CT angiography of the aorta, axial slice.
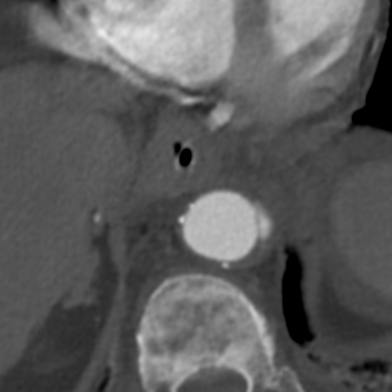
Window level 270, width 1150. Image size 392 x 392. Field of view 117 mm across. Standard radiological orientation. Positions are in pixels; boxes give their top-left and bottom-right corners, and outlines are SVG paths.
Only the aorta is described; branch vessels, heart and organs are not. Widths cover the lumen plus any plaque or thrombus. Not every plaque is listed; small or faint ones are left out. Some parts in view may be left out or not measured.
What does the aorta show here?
[{"segment": "aorta", "location": "x1=177 y1=191 x2=268 y2=266", "finding": "single lumen, without aneurysm or stenosis", "size": "short axis about 21 mm (oblique cut)", "non-calcified plaque or thrombus": "outline M258 236L266 239L261 252L247 264L232 266L230 262L245 256Z, along the left posterior wall"}]